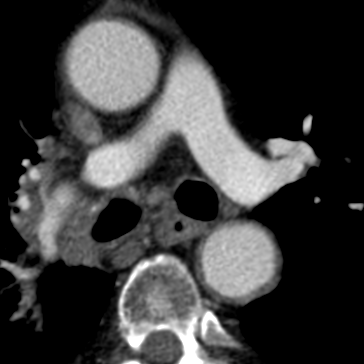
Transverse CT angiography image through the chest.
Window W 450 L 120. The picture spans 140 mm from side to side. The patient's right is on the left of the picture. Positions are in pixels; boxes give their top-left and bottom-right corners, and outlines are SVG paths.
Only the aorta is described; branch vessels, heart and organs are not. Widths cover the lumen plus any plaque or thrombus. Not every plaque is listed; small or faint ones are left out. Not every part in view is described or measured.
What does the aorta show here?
Ascending aorta: x1=68 y1=21 x2=157 y2=109
- finding: no aneurysm, dissection or stenosis
- size: about 34 mm across
- lumen: about 210 HU
Descending thoracic aorta: x1=198 y1=219 x2=279 y2=300
- finding: mildly dilated
- size: 32 x 30 mm
- non-calcified plaque or thrombus: (x=262, y=289), on the left posterior side, near 60 HU